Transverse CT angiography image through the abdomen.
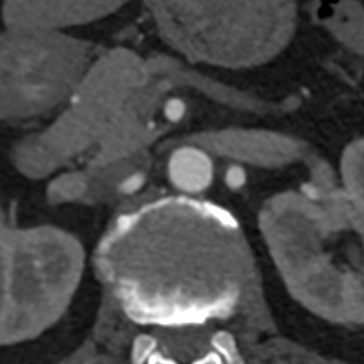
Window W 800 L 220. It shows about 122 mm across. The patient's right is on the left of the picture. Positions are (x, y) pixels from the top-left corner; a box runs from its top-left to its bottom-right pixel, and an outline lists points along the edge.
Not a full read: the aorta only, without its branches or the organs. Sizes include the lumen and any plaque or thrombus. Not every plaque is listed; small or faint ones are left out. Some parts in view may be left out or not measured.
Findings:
Abdominal aorta (170, 148)-(211, 191): not aneurysmal, dissected or narrowed, 16 x 14 mm.
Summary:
No aneurysm, dissection or stenosis here.